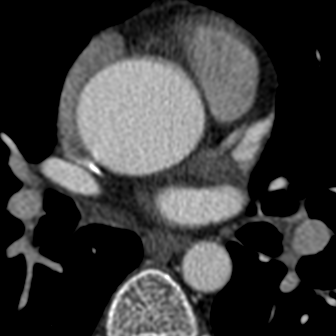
Transverse CT angiography image through the chest.
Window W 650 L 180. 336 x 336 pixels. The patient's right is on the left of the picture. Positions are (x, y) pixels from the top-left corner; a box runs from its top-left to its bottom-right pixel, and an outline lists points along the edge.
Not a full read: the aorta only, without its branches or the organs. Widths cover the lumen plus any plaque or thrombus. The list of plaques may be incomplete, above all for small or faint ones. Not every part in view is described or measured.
FINDINGS
Proximal ascending aorta (75, 57)-(203, 175): aneurysmal. Lumen: near 310 HU.
Descending aorta (182, 242)-(230, 291): not aneurysmal, dissected or narrowed. Lumen: about 280 HU.
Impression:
Aneurysm of the proximal ascending aorta.